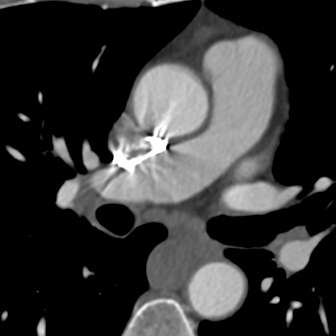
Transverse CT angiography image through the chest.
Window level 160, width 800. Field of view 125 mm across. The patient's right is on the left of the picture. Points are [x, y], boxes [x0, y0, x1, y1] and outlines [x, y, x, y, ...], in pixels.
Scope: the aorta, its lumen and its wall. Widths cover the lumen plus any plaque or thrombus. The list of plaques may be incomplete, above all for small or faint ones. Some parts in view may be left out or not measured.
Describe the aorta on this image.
Ascending aorta [135, 66, 206, 135]: normal, measuring 28 by 25 mm.
Descending thoracic aorta [189, 264, 242, 315]: unremarkable, diameter about 20 mm.